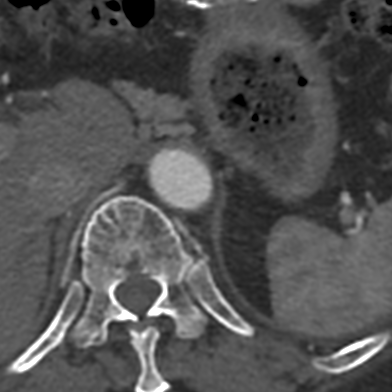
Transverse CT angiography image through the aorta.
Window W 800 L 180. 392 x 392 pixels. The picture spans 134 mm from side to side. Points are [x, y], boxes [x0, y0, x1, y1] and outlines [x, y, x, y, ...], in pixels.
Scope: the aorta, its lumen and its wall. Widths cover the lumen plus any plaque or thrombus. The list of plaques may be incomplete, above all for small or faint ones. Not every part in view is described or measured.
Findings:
Aorta [151, 150, 210, 208]: not aneurysmal, dissected or narrowed, about 18 mm wide, cut at a slant.
Impression:
No aneurysm, dissection or stenosis here.